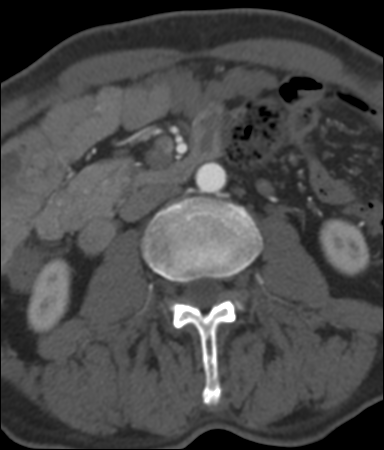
Transverse CT angiography image through the abdomen.
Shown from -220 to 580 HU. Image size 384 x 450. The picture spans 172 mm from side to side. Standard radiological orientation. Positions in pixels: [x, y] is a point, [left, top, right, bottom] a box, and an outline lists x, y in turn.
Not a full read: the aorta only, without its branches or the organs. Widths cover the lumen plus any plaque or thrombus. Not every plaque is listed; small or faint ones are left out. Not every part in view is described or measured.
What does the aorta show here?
Abdominal aorta outline [205, 164, 217, 164, 224, 171, 224, 183, 216, 191, 203, 191, 197, 184, 197, 172]: unremarkable, diameter about 13 mm. Contrast-filled lumen: near 390 HU.